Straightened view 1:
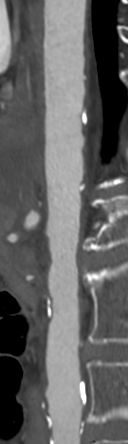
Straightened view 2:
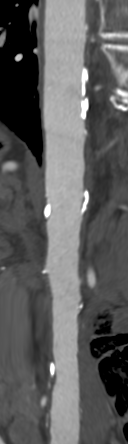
CT angiography: the aorta straightened along its center line, two perpendicular views.
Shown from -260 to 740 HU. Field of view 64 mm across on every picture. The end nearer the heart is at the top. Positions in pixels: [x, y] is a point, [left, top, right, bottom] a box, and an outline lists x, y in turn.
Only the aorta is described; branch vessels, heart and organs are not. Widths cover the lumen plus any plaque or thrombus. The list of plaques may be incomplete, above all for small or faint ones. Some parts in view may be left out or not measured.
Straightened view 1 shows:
Aorta from the descending thoracic part to the abdominal part [43, 0, 86, 443]: not aneurysmal, dissected or narrowed, up to about 19 mm wide on this picture. Calcified plaque: [50, 421]; [52, 443]; [81, 187]; [83, 396]; [84, 118].
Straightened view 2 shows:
Aorta from the descending thoracic part to the abdominal part [42, 0, 89, 443]: no aneurysm, dissection or stenosis, up to about 22 mm wide on this picture. Calcified plaque: [47, 213]; [83, 113]; [86, 194].
IMPRESSION
No aneurysm, dissection or stenosis here. Atherosclerosis, with calcified plaque.